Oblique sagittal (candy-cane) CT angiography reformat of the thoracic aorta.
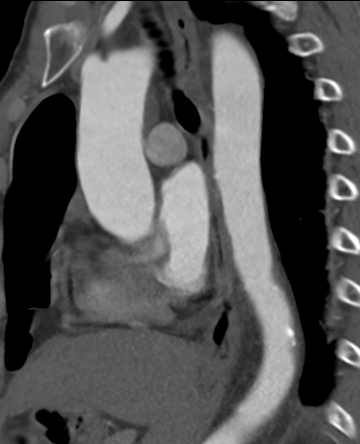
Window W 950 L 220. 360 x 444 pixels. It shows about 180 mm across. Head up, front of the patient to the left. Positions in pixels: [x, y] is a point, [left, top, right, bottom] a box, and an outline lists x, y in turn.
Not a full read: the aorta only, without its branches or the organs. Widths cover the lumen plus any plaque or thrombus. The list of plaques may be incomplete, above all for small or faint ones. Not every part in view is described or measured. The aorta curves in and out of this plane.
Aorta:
Ascending aorta [77, 47, 155, 232]: single lumen, without dissection or stenosis; this cut does not show the true width, up to about 34 mm wide on this picture.
Aorta from the descending thoracic part to the diaphragm outline [218, 33, 235, 37, 259, 77, 263, 217, 272, 278, 291, 314, 294, 333, 286, 335, 296, 343, 288, 390, 241, 443, 202, 443, 237, 413, 258, 378, 266, 345, 255, 305, 235, 265, 214, 176, 212, 54]: not aneurysmal, dissected or narrowed, up to about 24 mm wide on this picture. Wall calcification: [290, 332].
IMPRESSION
No dissection or stenosis here. Atherosclerosis, with calcified plaque.